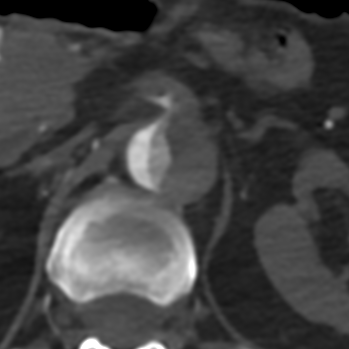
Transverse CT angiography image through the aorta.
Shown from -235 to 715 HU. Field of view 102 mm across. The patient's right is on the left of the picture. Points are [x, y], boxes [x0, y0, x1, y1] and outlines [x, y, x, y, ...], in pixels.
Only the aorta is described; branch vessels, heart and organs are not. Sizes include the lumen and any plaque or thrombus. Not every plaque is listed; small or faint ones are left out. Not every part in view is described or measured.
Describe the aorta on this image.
Aorta [127, 117, 216, 203]: dissection, about 26 mm across. True lumen: outline [154, 123, 158, 130, 151, 145, 163, 144, 167, 162, 149, 170, 160, 176, 156, 189, 151, 190, 134, 180, 127, 166, 127, 147, 137, 131], on the right side. False lumen: [190, 163], along the left wall, near 60 HU.